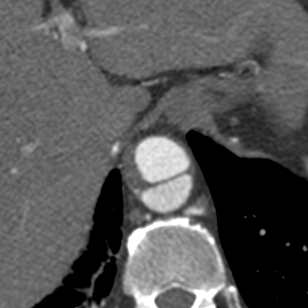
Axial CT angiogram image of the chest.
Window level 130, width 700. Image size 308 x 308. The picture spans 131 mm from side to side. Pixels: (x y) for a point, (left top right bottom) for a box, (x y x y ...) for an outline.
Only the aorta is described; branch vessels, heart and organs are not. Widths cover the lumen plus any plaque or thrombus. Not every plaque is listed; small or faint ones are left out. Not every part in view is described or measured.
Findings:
Descending thoracic aorta (120 136 192 211): dissected, with a true and a false lumen, 33 x 28 mm. True lumen: outline (188 175 192 178 189 195 185 202 174 210 155 211 142 200 144 190 150 187 168 187), along the posterior wall, near 320 HU. False lumen: outline (149 136 166 136 185 150 189 158 185 176 168 186 158 186 157 181 149 183 142 178 134 162 133 151), along the anterior wall, about 380 HU. Non-calcified wall material: outline (123 162 132 162 138 175 148 186 133 186 120 173), on the right side, about 40 HU.
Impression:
Dissection of the descending thoracic aorta.